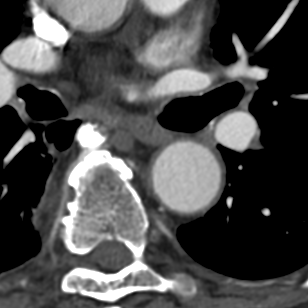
CT angiography of the chest, axial slice.
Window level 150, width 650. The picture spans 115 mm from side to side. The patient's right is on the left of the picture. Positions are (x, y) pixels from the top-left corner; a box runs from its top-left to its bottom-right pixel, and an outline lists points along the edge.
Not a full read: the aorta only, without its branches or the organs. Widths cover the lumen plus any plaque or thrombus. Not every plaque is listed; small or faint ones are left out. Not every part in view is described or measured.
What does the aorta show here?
Descending aorta: outline (178, 139) (198, 140) (209, 146) (217, 153) (224, 170) (224, 184) (217, 200) (209, 208) (193, 215) (178, 215) (162, 208) (148, 185) (148, 169) (155, 153)
- finding: not aneurysmal, dissected or narrowed
- size: diameter about 29 mm